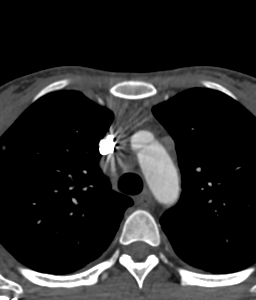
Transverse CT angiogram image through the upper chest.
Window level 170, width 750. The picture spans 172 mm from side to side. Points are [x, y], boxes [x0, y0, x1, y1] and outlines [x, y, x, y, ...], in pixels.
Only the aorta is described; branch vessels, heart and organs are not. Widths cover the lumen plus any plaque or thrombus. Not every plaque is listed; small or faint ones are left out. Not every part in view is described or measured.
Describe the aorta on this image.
Aortic arch outline [139, 131, 148, 131, 153, 136, 153, 138, 164, 148, 176, 169, 178, 193, 172, 203, 160, 202, 147, 183, 138, 160, 137, 152, 131, 146, 131, 137]: unremarkable, seen along its length, about 21 mm in width. Contrast-filled lumen: near 340 HU.